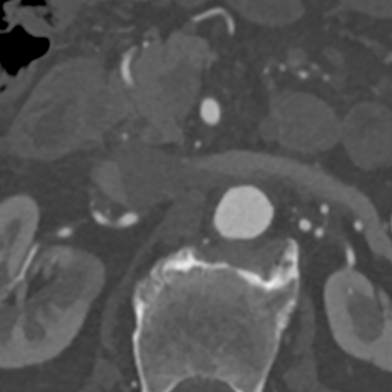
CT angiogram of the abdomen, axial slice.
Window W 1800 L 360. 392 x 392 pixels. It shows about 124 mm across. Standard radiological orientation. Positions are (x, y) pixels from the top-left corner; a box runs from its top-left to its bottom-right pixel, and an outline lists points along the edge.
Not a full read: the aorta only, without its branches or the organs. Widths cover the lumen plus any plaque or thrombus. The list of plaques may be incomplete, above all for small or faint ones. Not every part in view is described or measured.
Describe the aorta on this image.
Abdominal aorta outline (238, 185) (257, 187) (273, 207) (273, 217) (266, 229) (251, 239) (227, 239) (214, 228) (214, 211) (223, 194): no aneurysm, dissection or stenosis, diameter about 18 mm.